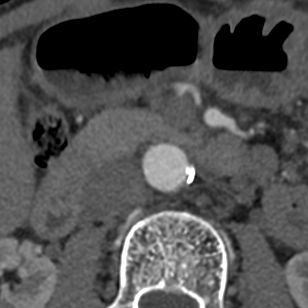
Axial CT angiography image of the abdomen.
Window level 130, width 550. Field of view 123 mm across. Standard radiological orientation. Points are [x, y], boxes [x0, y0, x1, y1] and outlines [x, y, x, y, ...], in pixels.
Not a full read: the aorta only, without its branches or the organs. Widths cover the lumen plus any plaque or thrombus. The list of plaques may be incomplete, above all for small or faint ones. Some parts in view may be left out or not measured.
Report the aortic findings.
Abdominal aorta [144, 145, 192, 188]: not aneurysmal, dissected or narrowed, 20 x 17 mm. Calcified plaque: [191, 176], along the left wall.